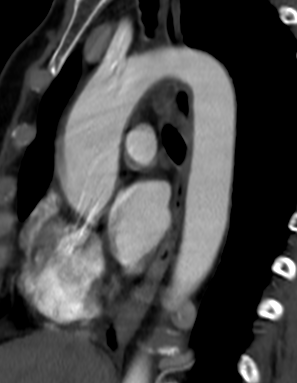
CT angiography, oblique sagittal view along the aortic arch.
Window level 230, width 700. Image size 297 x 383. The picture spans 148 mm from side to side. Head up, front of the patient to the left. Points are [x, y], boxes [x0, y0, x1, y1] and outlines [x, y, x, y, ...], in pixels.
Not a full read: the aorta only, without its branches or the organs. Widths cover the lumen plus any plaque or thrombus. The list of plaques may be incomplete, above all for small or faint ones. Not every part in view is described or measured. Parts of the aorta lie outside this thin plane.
FINDINGS
Aorta from the ascending part to the descending thoracic part outline [172, 48, 201, 53, 217, 63, 227, 78, 233, 108, 222, 233, 203, 275, 178, 296, 175, 274, 185, 239, 194, 159, 192, 86, 171, 73, 143, 89, 121, 128, 114, 175, 65, 174, 66, 129, 91, 81]: no aneurysm, dissection or stenosis, up to about 26 mm wide on this picture.
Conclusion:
No aneurysm, dissection or stenosis here.